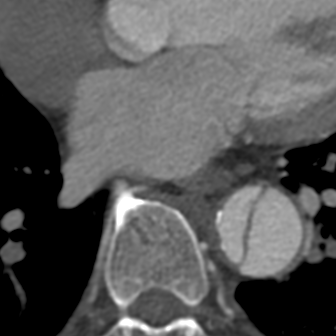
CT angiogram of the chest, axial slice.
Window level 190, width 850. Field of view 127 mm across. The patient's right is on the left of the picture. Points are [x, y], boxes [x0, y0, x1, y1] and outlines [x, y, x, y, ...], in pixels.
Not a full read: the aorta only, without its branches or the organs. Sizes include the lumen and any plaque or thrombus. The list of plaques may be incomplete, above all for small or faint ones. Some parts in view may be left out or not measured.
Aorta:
Descending aorta [215, 187, 300, 275]: dissected, with a true and a false lumen, diameter about 33 mm. True lumen: [233, 221], along the right wall. False lumen: outline [268, 191, 281, 194, 297, 212, 300, 243, 281, 269, 264, 275, 251, 275, 245, 273, 241, 265, 250, 248, 249, 233, 256, 205], along the left wall, about 300 HU. Calcified plaque: [219, 214], along the right wall.
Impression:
Dissection of the descending aorta. Calcified plaque.